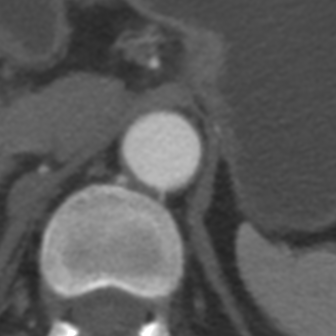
Axial CT angiogram image of the aorta.
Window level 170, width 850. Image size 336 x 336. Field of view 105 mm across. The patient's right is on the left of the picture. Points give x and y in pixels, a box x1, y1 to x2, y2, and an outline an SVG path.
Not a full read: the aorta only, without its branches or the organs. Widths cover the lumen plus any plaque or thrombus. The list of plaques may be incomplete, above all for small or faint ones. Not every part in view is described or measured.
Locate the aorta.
x1=125 y1=115 x2=197 y2=186.
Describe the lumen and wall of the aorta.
Contrast-filled lumen: about 350 HU.
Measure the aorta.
Diameter about 23 mm.
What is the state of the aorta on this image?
No aneurysm, dissection or stenosis.